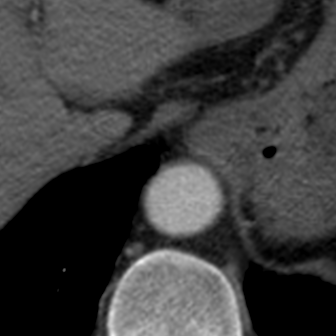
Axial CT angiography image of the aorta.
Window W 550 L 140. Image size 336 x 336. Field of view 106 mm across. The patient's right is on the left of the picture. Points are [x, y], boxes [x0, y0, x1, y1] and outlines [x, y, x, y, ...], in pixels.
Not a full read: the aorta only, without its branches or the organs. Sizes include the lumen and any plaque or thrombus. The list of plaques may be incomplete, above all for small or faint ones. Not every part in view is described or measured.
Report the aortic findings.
Aorta: [148, 166, 219, 231]
- finding: no aneurysm, dissection or stenosis
- size: diameter about 22 mm
- patent lumen: about 210 HU